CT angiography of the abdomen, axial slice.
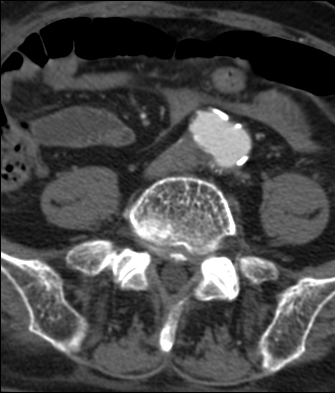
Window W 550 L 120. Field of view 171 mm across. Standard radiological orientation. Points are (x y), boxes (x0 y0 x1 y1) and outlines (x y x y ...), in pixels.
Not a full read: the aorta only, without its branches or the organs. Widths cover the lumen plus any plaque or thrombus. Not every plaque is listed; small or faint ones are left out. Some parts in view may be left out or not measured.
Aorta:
Abdominal aorta (189 109 249 172): aneurysmal dilatation, measuring 35 by 26 mm. Contrast-filled lumen: (222 141). Non-calcified wall material: outline (204 151 211 153 219 166 227 168 235 165 236 167 223 172 220 168 215 168 211 161 206 163 203 156), on the posterior side, near 50 HU. Calcified plaque: (222 115), on the anterior side; (238 126), on the left anterior side; (241 161), on the left posterior side.
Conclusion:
Aneurysm of the abdominal aorta. Calcified plaque and non-calcified plaque or thrombus.